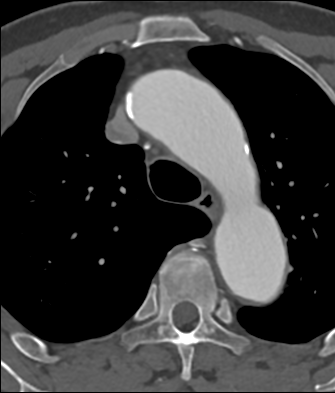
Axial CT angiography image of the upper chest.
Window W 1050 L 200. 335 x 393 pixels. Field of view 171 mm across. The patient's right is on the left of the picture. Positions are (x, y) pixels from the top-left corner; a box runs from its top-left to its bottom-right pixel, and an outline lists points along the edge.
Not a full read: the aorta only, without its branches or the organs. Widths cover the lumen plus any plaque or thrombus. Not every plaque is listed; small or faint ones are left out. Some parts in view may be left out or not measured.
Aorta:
Aortic arch outline (162, 69) (177, 69) (209, 84) (235, 113) (247, 135) (257, 205) (273, 216) (285, 249) (281, 284) (266, 302) (236, 294) (221, 274) (216, 259) (215, 234) (224, 215) (225, 203) (219, 190) (161, 140) (139, 127) (124, 111) (124, 95) (132, 86) (148, 73): wider than usual, cut lengthwise, about 37 mm wide. Patent lumen: near 410 HU. Wall calcification: (127, 108); (246, 149).
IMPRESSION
Mild dilatation of the aortic arch. Atherosclerosis, with aortic wall calcification.